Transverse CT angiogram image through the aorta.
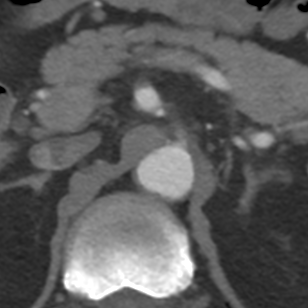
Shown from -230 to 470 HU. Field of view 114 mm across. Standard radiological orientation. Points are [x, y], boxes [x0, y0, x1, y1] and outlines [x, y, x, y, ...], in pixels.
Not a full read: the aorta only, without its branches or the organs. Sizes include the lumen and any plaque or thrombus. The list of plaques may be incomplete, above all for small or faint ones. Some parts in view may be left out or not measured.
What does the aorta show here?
[{"segment": "aorta", "location": "[138, 147, 191, 194]", "finding": "not aneurysmal, dissected or narrowed", "size": "about 19 mm across", "lumen": "about 260 HU"}]